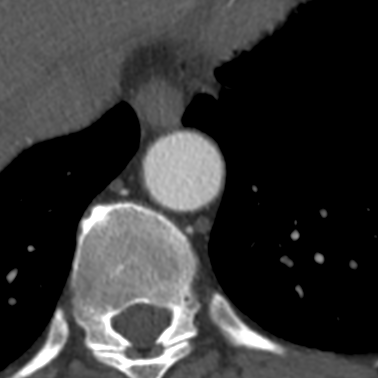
Axial CT angiography image of the chest.
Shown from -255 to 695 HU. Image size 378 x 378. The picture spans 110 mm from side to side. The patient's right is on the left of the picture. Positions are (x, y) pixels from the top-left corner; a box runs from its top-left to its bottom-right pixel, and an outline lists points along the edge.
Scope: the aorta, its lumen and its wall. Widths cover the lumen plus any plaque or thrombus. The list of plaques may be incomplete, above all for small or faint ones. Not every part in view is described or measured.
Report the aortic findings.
[{"segment": "descending aorta", "location": "outline (177, 131) (200, 135) (217, 152) (222, 164) (217, 194) (192, 210) (164, 206) (151, 195) (145, 182) (147, 152) (161, 138)", "finding": "not aneurysmal, dissected or narrowed", "size": "23 x 23 mm"}]